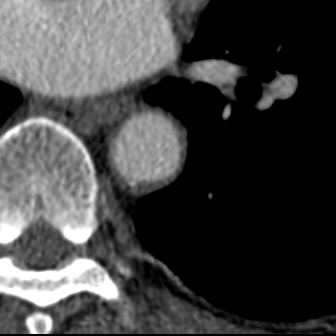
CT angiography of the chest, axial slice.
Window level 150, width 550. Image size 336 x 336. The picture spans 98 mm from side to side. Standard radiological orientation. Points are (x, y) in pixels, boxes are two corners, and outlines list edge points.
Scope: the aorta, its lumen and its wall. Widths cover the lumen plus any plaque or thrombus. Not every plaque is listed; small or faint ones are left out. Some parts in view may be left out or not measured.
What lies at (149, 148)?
Contrast-filled lumen of the descending thoracic aorta.
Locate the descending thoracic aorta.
(110, 108)-(185, 187).
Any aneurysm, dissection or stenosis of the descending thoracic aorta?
No aneurysm, dissection or stenosis.
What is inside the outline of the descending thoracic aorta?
Contrast-filled lumen: (149, 148), near 210 HU. Non-calcified wall material: outline (134, 108) (146, 108) (147, 112) (132, 116) (119, 136) (113, 137) (117, 120), on the right anterior side; outline (175, 123) (185, 138) (181, 168) (177, 167), along the left wall.
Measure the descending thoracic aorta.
Diameter about 23 mm.